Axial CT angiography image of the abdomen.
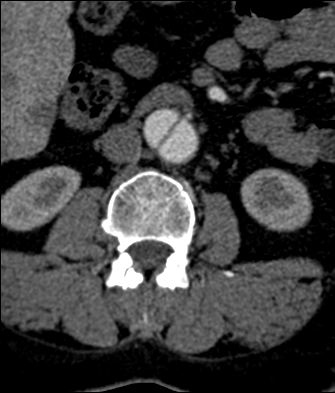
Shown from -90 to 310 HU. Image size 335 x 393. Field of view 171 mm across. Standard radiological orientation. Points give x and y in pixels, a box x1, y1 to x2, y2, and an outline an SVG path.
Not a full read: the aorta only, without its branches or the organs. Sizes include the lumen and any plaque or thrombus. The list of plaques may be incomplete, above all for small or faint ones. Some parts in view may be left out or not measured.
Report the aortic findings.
Abdominal aorta x1=144 y1=110 x2=197 y2=161: dissection, with two lumens, measuring 30 by 23 mm. True lumen: (x=157, y=125), on the right anterior side. False lumen: outline M187 122L192 126L197 138L195 150L185 160L164 159L159 152L162 143L173 131Z, on the left posterior side, near 180 HU.